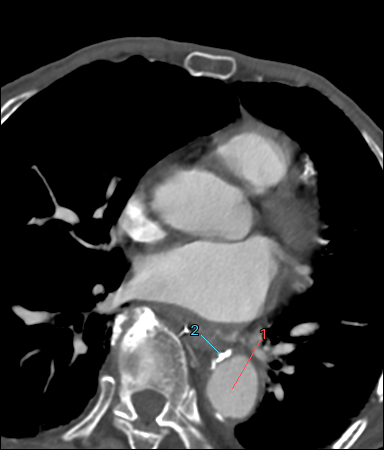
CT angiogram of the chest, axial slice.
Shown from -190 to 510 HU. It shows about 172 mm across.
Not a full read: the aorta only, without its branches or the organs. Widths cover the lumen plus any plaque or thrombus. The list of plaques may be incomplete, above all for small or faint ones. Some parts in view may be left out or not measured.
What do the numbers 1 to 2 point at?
1. Lumen of the descending thoracic aorta.
2. Wall calcification in the descending thoracic aorta.
No aneurysm, dissection or stenosis here. Atherosclerosis, with calcified and non-calcified wall material.